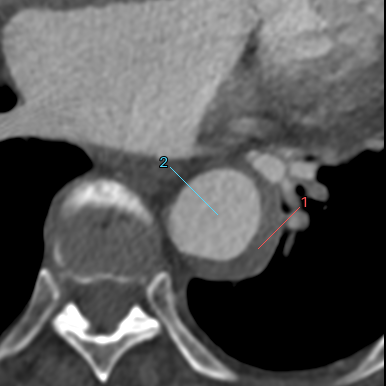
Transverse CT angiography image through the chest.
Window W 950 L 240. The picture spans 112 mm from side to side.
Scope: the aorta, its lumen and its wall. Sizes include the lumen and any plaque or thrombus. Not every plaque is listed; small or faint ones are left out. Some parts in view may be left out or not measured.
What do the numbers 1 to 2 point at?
1. Non-calcified plaque or thrombus in the descending thoracic aorta.
2. Patent lumen of the descending thoracic aorta.
Mild dilatation of the descending thoracic aorta. Atherosclerosis, with non-calcified plaque or thrombus.